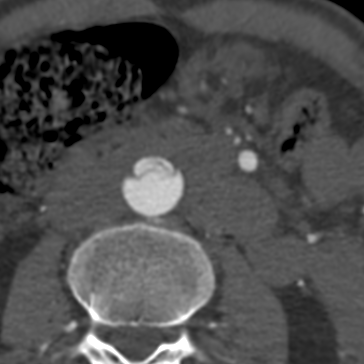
CT angiography of the abdomen, axial slice.
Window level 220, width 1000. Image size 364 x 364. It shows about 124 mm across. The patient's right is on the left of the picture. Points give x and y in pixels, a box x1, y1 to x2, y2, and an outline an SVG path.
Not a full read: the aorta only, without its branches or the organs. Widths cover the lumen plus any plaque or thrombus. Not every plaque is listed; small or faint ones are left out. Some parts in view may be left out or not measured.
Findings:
Abdominal aorta x1=124 y1=159 x2=182 y2=217: dissection, with two lumens, measuring 20 by 19 mm. True lumen: outline M142 159H158L159 165L137 176L134 165Z, on the anterior side, near 430 HU. False lumen: (x=155, y=192), near 500 HU.
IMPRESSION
Dissection of the abdominal aorta.